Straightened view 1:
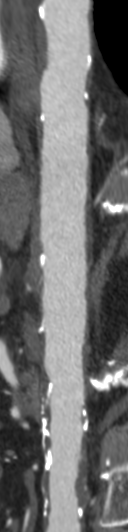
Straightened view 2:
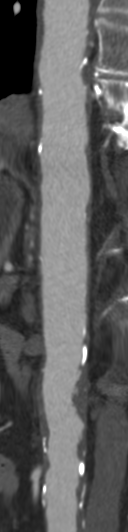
CT angiography: the aorta straightened along its center line, two perpendicular views.
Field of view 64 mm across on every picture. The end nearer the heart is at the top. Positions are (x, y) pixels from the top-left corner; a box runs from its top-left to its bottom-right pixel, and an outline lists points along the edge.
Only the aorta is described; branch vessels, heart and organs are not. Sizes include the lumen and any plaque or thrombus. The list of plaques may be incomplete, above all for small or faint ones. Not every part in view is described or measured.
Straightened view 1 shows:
Aorta from the descending thoracic part to the abdominal part (34, 0)-(94, 531): single lumen, without aneurysm or stenosis, up to about 26 mm wide on this picture. Non-calcified plaque or thrombus: outline (41, 20) (46, 30) (43, 38) (47, 44) (48, 64) (43, 70) (40, 89) (37, 90) (38, 80) (34, 73) (39, 70) (37, 52) (39, 51) (38, 36) (40, 33) (38, 29) (40, 27) (38, 22); outline (81, 464) (87, 472) (83, 475) (85, 505) (77, 503) (74, 490) (75, 479) (77, 473) (81, 471) (79, 467); outline (85, 203) (89, 207) (86, 210) (90, 215) (88, 221) (92, 241) (89, 245) (91, 247) (89, 253) (93, 259) (89, 267) (86, 266) (84, 247). Calcified plaque: (41, 11); (42, 259); (45, 432); (47, 466); (50, 386); (85, 427).
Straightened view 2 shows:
Aorta from the descending thoracic part to the abdominal part outline (38, 0) (92, 0) (84, 297) (90, 386) (82, 531) (46, 531) (47, 510) (39, 501) (45, 464) (38, 396) (46, 346) (38, 257): not aneurysmal, dissected or narrowed, greatest width here about 27 mm. Non-calcified plaque or thrombus: (41, 24); (80, 395). Calcified plaque: (81, 468); (84, 61); (84, 351).
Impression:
No aneurysm, dissection or stenosis here. Atherosclerosis, with calcified and non-calcified wall material.